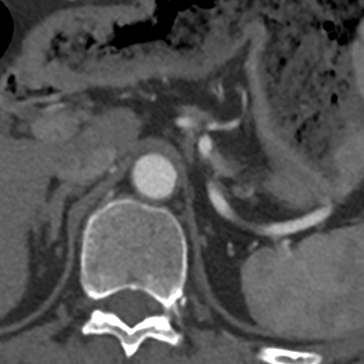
CT angiogram of the aorta, axial slice.
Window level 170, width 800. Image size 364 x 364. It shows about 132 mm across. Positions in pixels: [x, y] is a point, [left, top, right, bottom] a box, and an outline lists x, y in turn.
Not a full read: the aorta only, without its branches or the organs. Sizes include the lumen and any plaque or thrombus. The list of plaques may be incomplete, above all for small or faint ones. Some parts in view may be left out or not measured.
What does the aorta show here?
Aorta [135, 156, 175, 195]: not aneurysmal, dissected or narrowed, diameter about 15 mm.